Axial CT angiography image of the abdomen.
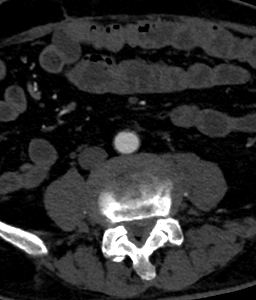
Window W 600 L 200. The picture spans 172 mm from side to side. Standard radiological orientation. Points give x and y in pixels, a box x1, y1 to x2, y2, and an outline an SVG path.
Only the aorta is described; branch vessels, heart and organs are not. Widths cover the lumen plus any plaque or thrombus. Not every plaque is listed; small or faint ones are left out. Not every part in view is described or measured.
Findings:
Abdominal aorta x1=115 y1=129 x2=139 y2=153: single lumen, without aneurysm or stenosis, about 17 mm across. Patent lumen: outline M121 132H129L137 137L138 145L133 151L125 153L119 151L115 147V137Z.
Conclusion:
No aneurysm, dissection or stenosis here.